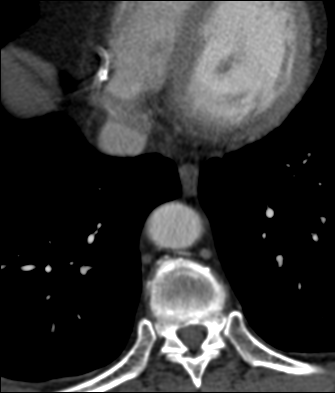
Transverse CT angiography image through the chest.
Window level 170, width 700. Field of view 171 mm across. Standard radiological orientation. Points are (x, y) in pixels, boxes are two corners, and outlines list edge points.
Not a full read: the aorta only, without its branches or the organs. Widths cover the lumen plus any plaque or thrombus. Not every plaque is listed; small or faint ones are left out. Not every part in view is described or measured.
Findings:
Descending aorta (144, 203)-(205, 249): no aneurysm, dissection or stenosis, short axis about 24 mm (oblique cut). Lumen: about 250 HU. Non-calcified wall material: (149, 239), on the right side; (201, 233), on the left side.
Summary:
No aneurysm, dissection or stenosis here. Non-calcified plaque or thrombus.